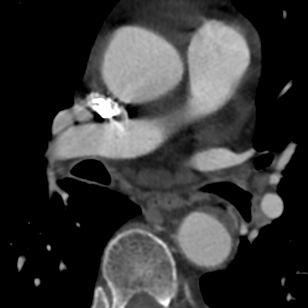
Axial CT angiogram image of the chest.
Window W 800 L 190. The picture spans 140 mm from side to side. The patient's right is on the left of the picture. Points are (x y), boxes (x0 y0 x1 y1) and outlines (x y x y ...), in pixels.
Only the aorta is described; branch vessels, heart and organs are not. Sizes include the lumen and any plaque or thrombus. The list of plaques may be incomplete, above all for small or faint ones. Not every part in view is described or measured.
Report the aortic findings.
Proximal ascending aorta outline (121 28 139 28 152 32 176 51 181 62 181 75 172 86 157 96 139 101 122 101 109 90 104 79 104 56 109 43): borderline calibre; not dissected or narrowed, about 35 mm across.
Descending aorta outline (199 211 218 211 225 215 232 225 232 244 227 255 215 264 197 263 180 245 179 233 182 224 189 215): single lumen, without aneurysm or stenosis, measuring 25 by 24 mm. Non-calcified wall material: outline (207 211 218 211 225 215 232 225 232 235 229 235 217 220 209 216), along the left anterior wall.